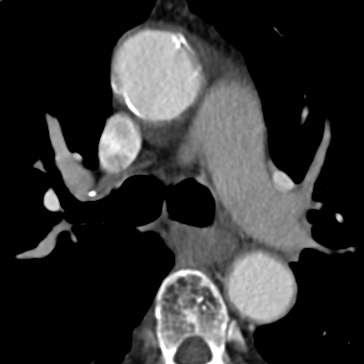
Axial CT angiography image of the chest.
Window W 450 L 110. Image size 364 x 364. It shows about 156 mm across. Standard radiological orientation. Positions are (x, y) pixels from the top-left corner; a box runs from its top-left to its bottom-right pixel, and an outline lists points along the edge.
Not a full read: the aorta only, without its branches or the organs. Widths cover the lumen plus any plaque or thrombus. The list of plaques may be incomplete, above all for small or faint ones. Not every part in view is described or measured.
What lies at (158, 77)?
Lumen of the ascending aorta.
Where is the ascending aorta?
Outline (142, 31) (179, 33) (186, 40) (190, 61) (198, 69) (200, 83) (192, 102) (168, 119) (138, 116) (111, 84) (119, 49) (127, 39).
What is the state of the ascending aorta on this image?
Slightly wide (borderline), with no dissection or stenosis.
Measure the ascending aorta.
39 x 36 mm.
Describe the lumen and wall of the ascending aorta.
Lumen: about 220 HU. Calcified plaque: (131, 107), on the right posterior side; (177, 43), on the left anterior side.
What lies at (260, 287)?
Lumen of the descending thoracic aorta.
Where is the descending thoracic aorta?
Outline (253, 253) (262, 253) (273, 258) (290, 272) (293, 280) (293, 292) (289, 302) (284, 310) (271, 320) (257, 320) (245, 315) (230, 299) (229, 282) (235, 263).
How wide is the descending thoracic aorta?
29 x 27 mm.
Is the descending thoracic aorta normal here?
Single lumen, without aneurysm or stenosis.
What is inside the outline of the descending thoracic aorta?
Lumen: about 220 HU.